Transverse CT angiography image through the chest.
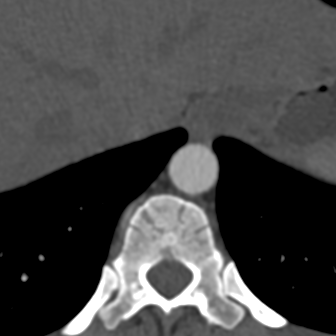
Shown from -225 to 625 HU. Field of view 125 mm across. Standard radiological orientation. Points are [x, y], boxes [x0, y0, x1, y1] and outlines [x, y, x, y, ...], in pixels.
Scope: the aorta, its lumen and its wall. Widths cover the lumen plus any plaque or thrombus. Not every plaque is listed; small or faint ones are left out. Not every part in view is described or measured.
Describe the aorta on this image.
Descending thoracic aorta: [169, 145, 216, 192]
- finding: unremarkable
- size: 18 x 18 mm